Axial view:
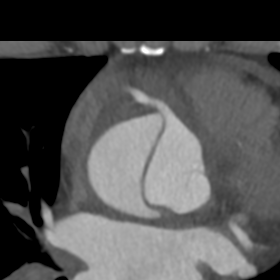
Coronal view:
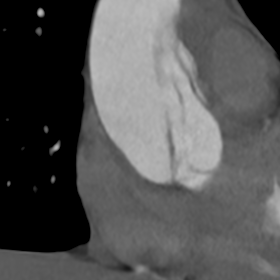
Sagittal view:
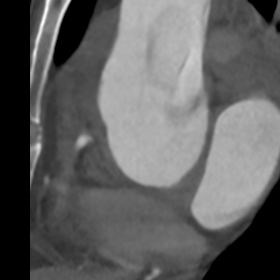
Enlarged CT angiogram views of one spot on the aorta in three planes.
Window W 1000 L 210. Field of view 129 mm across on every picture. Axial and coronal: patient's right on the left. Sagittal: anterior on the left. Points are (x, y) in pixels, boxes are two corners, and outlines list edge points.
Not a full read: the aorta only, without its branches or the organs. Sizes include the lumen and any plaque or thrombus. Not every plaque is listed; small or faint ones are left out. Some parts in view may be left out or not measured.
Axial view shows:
[{"segment": "proximal ascending aorta", "location": "(89, 116)-(208, 215)", "finding": "dissected, with a true and a false lumen", "size": "measuring 56 by 46 mm", "true lumen": "outline (168, 117) (176, 117) (197, 139) (200, 145) (203, 175) (208, 183) (207, 199) (198, 207) (185, 212) (177, 212) (166, 205) (152, 204) (145, 197) (145, 176) (158, 141) (166, 128), on the left side, near 400 HU", "false lumen": "(116, 159), on the right side, about 380 HU"}]
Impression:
Dissection of the proximal ascending aorta. The ascending aorta is involved: Stanford type A.